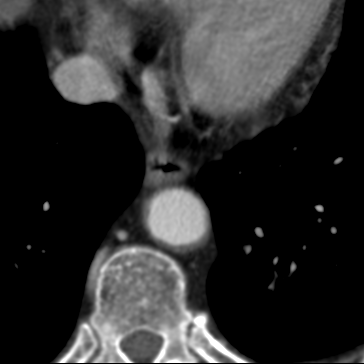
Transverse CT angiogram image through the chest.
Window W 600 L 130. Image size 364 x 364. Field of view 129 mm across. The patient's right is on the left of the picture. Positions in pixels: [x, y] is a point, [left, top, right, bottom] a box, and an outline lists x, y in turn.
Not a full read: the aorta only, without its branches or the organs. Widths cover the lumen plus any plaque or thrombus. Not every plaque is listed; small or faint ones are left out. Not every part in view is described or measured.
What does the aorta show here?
Descending aorta outline [168, 190, 182, 190, 200, 204, 203, 231, 198, 238, 188, 242, 169, 242, 152, 233, 150, 206]: no aneurysm, dissection or stenosis, diameter about 20 mm.